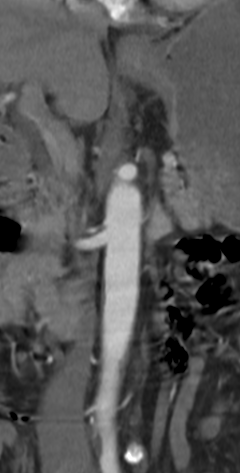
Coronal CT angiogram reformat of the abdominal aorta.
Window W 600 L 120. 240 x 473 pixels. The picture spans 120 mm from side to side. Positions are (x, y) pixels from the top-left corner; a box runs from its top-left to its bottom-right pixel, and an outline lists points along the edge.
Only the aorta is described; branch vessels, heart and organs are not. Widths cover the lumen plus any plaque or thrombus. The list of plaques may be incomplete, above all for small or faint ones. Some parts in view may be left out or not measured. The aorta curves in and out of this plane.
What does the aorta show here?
Abdominal aorta outline (118, 182) (134, 187) (140, 198) (136, 297) (130, 333) (119, 358) (109, 428) (103, 428) (99, 423) (99, 398) (104, 372) (103, 290) (106, 288) (107, 245) (98, 241) (98, 235) (107, 228) (108, 200): not aneurysmal, dissected or narrowed, only partly in this plane.